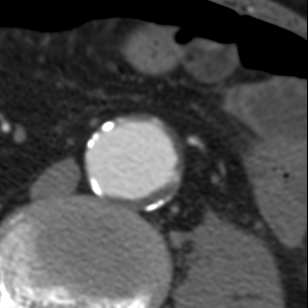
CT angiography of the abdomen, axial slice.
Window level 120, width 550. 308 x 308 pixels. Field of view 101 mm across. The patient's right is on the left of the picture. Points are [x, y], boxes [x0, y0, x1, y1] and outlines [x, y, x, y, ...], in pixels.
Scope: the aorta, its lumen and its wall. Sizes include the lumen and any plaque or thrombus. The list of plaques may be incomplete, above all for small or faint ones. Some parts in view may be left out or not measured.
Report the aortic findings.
[{"segment": "abdominal aorta", "location": "outline [117, 119, 156, 119, 175, 142, 179, 158, 177, 181, 171, 195, 152, 209, 117, 203, 97, 195, 88, 184, 86, 142, 105, 121]", "finding": "aneurysmal", "size": "32 x 30 mm", "patent lumen": "outline [122, 119, 136, 123, 150, 123, 156, 119, 177, 156, 173, 166, 175, 178, 140, 197, 104, 193, 88, 174, 86, 152, 103, 133, 120, 125]", "non-calcified wall material": "outline [168, 182, 173, 183, 171, 191, 142, 205, 114, 201, 115, 196, 146, 196], on the posterior side, about 50 HU", "calcified plaque": "[96, 189], along the right posterior wall; [107, 126], on the right anterior side; [152, 207], on the left posterior side"}]